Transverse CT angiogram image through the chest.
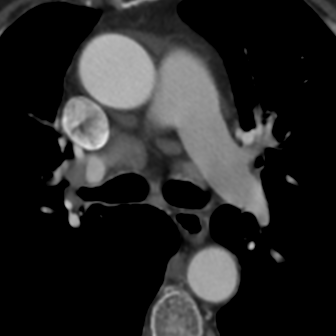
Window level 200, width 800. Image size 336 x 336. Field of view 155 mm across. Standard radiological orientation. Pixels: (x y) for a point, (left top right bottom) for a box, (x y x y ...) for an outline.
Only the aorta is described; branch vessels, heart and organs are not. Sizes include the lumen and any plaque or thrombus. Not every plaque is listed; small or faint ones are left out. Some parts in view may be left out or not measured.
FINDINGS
Ascending aorta (79 34 154 107): no aneurysm, dissection or stenosis, about 34 mm across.
Descending thoracic aorta (190 249 234 299): single lumen, without aneurysm or stenosis, diameter about 22 mm. Contrast-filled lumen: about 310 HU.
Conclusion:
No aneurysm, dissection or stenosis here.